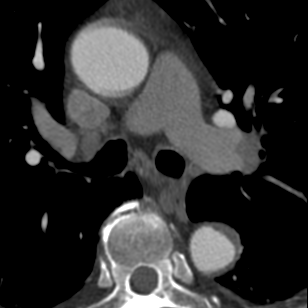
Transverse CT angiogram image through the chest.
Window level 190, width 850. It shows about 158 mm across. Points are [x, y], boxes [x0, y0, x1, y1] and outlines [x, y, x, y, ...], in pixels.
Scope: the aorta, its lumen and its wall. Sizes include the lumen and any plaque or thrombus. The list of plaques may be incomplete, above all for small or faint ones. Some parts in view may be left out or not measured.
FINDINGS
Proximal ascending aorta [73, 28, 146, 92]: borderline in width, below aneurysm size; no dissection or stenosis, measuring 39 by 33 mm.
Descending thoracic aorta [192, 224, 236, 272]: not aneurysmal, dissected or narrowed, about 24 mm across. Contrast-filled lumen: [211, 250]. Non-calcified plaque or thrombus: [224, 231], along the left anterior wall, near 50 HU.
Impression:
Borderline calibre of the proximal ascending aorta. Atherosclerosis, with non-calcified plaque or thrombus.